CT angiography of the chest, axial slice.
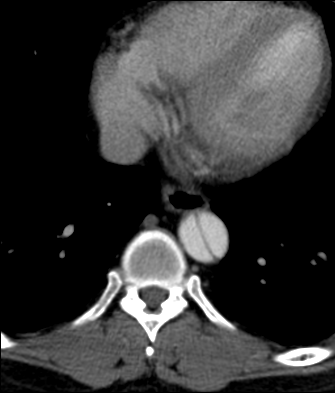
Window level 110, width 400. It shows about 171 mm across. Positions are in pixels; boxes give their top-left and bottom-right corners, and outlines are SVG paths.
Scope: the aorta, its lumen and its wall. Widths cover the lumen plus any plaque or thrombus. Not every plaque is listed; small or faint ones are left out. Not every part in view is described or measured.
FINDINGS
Descending aorta x1=179 y1=212 x2=227 y2=261: dissected, with a true and a false lumen, about 23 mm wide, cut at a slant. True lumen: outline M199 212L214 215L223 225L227 236V245L220 257L216 256L208 246V240L204 236L202 224L198 219Z, along the left wall, near 210 HU. False lumen: (x=194, y=243), on the right side, about 210 HU.
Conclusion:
Dissection of the descending aorta.